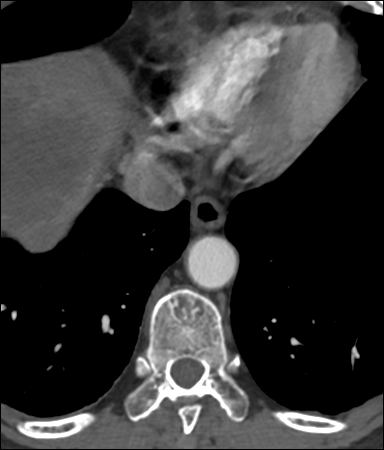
Transverse CT angiogram image through the chest.
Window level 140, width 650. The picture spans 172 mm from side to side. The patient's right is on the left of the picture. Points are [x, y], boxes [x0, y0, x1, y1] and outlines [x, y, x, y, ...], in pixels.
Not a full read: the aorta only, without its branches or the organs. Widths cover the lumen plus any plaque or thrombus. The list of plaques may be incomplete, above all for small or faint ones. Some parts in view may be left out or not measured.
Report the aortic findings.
Descending aorta: [183, 234, 237, 288]
- finding: single lumen, without aneurysm or stenosis
- size: about 25 mm across
- patent lumen: outline [206, 237, 224, 240, 234, 255, 234, 268, 230, 278, 216, 287, 201, 285, 189, 269, 192, 246], about 300 HU
- non-calcified plaque or thrombus: outline [195, 237, 199, 237, 199, 240, 189, 250, 188, 269, 198, 285, 195, 285, 183, 270, 183, 252], along the right wall